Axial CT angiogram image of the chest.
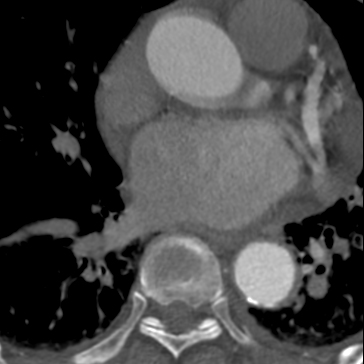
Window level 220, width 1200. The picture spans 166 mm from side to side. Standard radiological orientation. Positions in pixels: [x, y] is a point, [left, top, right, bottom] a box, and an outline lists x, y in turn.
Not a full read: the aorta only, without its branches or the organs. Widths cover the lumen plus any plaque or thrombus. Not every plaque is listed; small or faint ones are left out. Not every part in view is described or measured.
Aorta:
Ascending aorta outline [167, 15, 191, 15, 204, 19, 229, 38, 241, 65, 241, 80, 231, 93, 216, 99, 210, 105, 198, 105, 170, 93, 158, 81, 150, 69, 147, 44, 155, 24]: slightly wide (borderline), with no dissection or stenosis, short axis about 37 mm (oblique cut).
Descending thoracic aorta outline [256, 241, 279, 244, 290, 254, 300, 269, 301, 283, 297, 293, 290, 300, 273, 308, 251, 303, 235, 281, 233, 264, 238, 254, 249, 243]: no aneurysm, dissection or stenosis, diameter about 30 mm. Patent lumen: near 510 HU. Non-calcified plaque or thrombus: outline [296, 269, 300, 269, 300, 287, 297, 293, 287, 300, 295, 280], on the left side, near 90 HU. Wall calcification: [249, 299], along the right posterior wall.
Impression:
Borderline calibre of the ascending aorta. Calcified plaque and non-calcified plaque or thrombus.